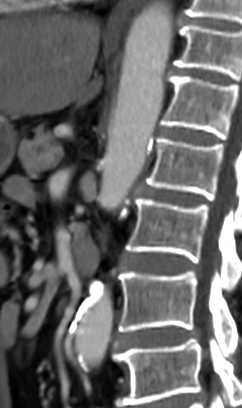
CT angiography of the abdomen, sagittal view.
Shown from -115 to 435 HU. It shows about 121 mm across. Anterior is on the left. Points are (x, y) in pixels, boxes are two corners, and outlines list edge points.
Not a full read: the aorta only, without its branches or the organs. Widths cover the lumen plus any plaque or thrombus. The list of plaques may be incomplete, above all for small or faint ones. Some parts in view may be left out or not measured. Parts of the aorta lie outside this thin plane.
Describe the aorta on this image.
Aorta from the descending thoracic part to the abdominal part outline (151, 9) (159, 9) (169, 22) (168, 47) (160, 74) (163, 89) (154, 120) (157, 133) (149, 163) (137, 172) (124, 194) (130, 202) (128, 212) (125, 216) (116, 216) (113, 213) (115, 208) (106, 206) (101, 198) (104, 185) (101, 168) (115, 125) (128, 40) (136, 20): no aneurysm, dissection or stenosis, up to about 22 mm wide on this picture. Calcified plaque: (124, 211); (150, 145).
Abdominal aorta outline (93, 284) (104, 284) (110, 289) (111, 321) (103, 350) (106, 352) (105, 359) (96, 373) (87, 373) (80, 363) (72, 330) (81, 303) (87, 297): no aneurysm, dissection or stenosis, greatest width here about 18 mm. Contrast-filled lumen: outline (103, 294) (106, 294) (109, 302) (110, 328) (101, 357) (88, 365) (76, 348) (76, 338) (79, 333) (84, 333) (80, 325) (85, 321) (88, 309) (93, 309). Non-calcified plaque or thrombus: (96, 368). Calcified plaque: (73, 326); (80, 359).